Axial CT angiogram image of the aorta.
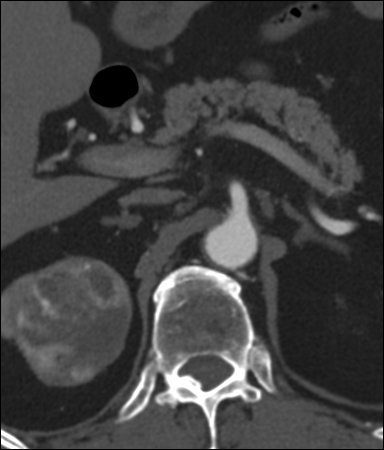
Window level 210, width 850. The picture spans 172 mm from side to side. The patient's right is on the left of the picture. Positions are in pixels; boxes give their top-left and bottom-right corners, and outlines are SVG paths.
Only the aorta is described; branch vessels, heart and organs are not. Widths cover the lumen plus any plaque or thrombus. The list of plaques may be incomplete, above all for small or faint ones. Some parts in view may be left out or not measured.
FINDINGS
Aorta x1=203 y1=215 x2=257 y2=269: not aneurysmal, dissected or narrowed, about 24 mm across.
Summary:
No aneurysm, dissection or stenosis here.